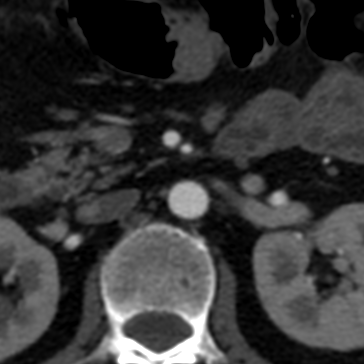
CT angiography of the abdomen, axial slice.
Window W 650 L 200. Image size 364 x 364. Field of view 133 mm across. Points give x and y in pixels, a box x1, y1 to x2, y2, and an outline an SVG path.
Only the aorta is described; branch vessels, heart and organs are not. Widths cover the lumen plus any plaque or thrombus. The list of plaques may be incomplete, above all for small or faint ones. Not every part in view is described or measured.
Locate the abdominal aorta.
x1=171 y1=184 x2=205 y2=216.
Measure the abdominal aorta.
About 13 mm across.
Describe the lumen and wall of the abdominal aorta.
Patent lumen: near 310 HU.
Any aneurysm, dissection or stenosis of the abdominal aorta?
No aneurysm, dissection or stenosis.